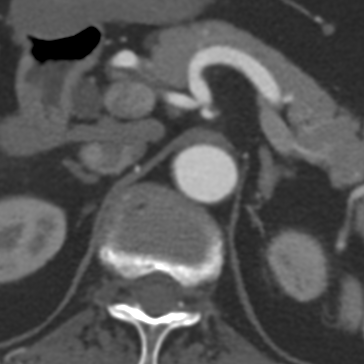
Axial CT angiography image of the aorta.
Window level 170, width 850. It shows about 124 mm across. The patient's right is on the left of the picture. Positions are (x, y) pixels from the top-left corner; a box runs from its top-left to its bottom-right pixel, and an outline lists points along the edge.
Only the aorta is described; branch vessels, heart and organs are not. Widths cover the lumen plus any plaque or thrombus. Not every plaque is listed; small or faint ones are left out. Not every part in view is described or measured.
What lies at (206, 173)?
Lumen of the aorta.
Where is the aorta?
(175, 145)-(237, 201).
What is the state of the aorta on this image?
Not aneurysmal, dissected or narrowed.
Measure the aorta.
Diameter about 21 mm.
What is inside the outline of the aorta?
Lumen: about 380 HU.